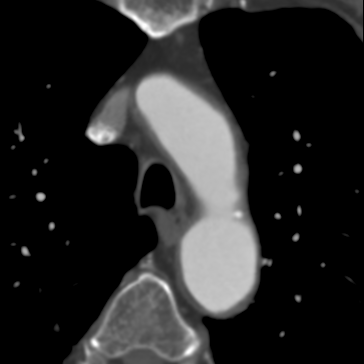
Transverse CT angiogram image through the upper chest.
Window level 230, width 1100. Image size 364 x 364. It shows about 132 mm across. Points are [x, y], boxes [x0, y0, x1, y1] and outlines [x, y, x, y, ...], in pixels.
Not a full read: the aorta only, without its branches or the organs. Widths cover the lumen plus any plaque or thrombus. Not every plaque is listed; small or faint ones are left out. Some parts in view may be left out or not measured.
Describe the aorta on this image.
Aortic arch outline [150, 75, 170, 75, 205, 99, 224, 116, 234, 139, 237, 186, 245, 203, 245, 220, 256, 244, 256, 277, 247, 295, 222, 313, 208, 311, 190, 293, 183, 279, 179, 257, 181, 238, 201, 217, 201, 203, 183, 172, 135, 107, 137, 86]: not aneurysmal, dissected or narrowed, seen along its length, about 27 mm in width. Lumen: about 500 HU.